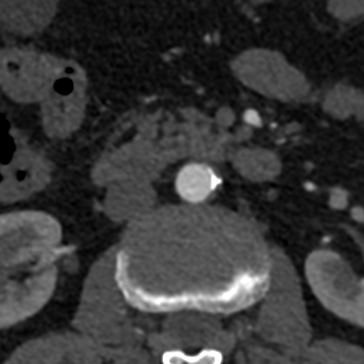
CT angiogram of the abdomen, axial slice.
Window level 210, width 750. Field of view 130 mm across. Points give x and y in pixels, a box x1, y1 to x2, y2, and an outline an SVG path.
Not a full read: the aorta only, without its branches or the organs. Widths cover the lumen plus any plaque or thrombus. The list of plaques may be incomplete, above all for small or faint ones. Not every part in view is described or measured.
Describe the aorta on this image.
[{"segment": "abdominal aorta", "location": "x1=177 y1=165 x2=221 y2=201", "finding": "no aneurysm, dissection or stenosis", "size": "16 x 13 mm", "lumen": "(x=193, y=184)", "calcified plaque": "(x=214, y=180), along the left wall"}]